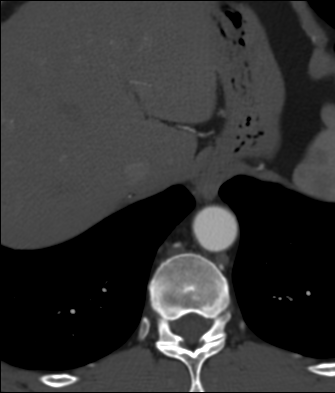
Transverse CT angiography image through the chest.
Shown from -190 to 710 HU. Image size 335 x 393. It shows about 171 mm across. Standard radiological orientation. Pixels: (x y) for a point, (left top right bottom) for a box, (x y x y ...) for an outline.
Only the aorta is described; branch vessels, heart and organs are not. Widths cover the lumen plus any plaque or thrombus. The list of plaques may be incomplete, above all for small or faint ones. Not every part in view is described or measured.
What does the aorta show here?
Descending thoracic aorta (194 207 236 251): not aneurysmal, dissected or narrowed, diameter about 23 mm.